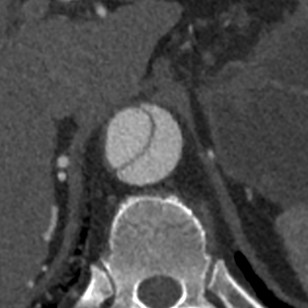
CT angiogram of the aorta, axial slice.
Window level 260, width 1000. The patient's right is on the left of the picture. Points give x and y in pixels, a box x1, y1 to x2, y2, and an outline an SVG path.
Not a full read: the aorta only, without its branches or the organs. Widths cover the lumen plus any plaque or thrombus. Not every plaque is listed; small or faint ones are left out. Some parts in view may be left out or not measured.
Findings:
Aorta x1=105 y1=102 x2=181 y2=186: dissected, with a true and a false lumen. True lumen: outline M143 102L149 114L148 136L132 156L119 160L118 168H112L105 155V138L110 139L113 134L112 131L107 132L109 121L116 112L129 107L139 108Z, along the right anterior wall. False lumen: (x=159, y=154), along the left posterior wall, near 380 HU.
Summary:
Dissection of the aorta.